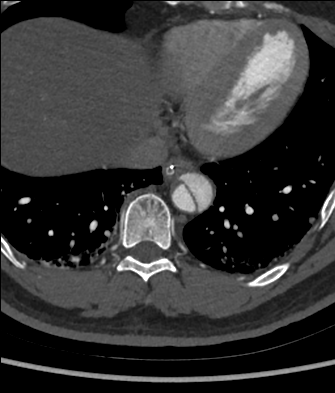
Axial CT angiography image of the chest.
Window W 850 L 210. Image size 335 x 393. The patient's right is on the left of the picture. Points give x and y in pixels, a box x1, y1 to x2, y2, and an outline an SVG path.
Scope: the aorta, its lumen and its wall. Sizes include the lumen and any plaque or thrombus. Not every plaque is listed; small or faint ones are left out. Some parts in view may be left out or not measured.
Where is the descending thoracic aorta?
Outline M182 174H198L210 185V201L202 210H184L180 209L174 203L172 194L181 182Z.
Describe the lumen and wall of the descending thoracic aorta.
True lumen: (x=182, y=198), along the right posterior wall, about 410 HU. False lumen: outline M182 174H198L210 185V201L202 210H198V203L195 196L189 186L185 184V181L181 179Z, along the left anterior wall, about 360 HU.
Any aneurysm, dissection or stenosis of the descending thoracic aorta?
Dissection, with two lumens.